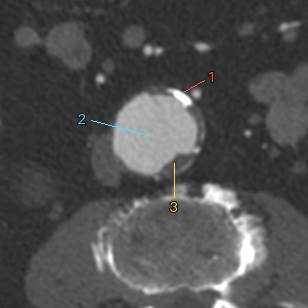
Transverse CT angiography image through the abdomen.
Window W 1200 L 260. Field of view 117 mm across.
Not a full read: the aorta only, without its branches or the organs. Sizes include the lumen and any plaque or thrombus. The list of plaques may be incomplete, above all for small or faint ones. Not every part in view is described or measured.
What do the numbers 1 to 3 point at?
1. Wall calcification in the abdominal aorta.
2. Lumen of the abdominal aorta.
3. Non-calcified wall material in the abdominal aorta.
Aneurysm of the abdominal aorta. Calcified and non-calcified wall material.